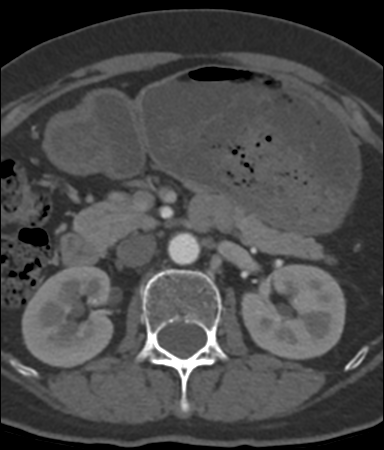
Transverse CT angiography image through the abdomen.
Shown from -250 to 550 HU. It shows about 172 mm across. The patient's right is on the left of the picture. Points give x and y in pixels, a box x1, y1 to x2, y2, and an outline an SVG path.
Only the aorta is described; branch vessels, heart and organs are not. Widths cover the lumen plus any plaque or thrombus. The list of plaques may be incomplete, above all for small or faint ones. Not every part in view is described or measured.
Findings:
Abdominal aorta x1=170 y1=234 x2=197 y2=263: not aneurysmal, dissected or narrowed, 13 x 12 mm.
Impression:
No aneurysm, dissection or stenosis here.